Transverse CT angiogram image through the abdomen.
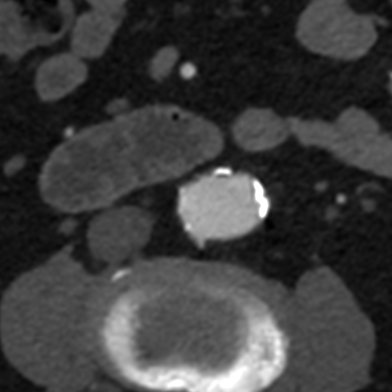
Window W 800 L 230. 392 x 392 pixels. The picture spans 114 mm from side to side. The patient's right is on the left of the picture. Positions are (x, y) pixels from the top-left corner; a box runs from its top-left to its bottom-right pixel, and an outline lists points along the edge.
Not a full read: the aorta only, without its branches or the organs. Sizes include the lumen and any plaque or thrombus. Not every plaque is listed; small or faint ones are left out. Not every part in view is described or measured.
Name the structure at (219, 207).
Lumen of the abdominal aorta.
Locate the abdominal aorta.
(179, 166)-(268, 239).
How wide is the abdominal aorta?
Short axis about 21 mm (oblique cut).
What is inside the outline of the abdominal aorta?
Lumen: about 340 HU. Wall calcification: (188, 226), along the right posterior wall; (226, 171), on the anterior side; (259, 192), along the left wall.
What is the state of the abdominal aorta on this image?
Single lumen, without aneurysm or stenosis.